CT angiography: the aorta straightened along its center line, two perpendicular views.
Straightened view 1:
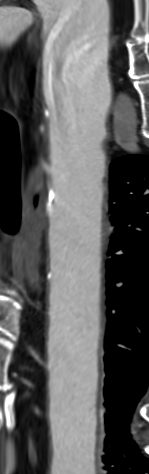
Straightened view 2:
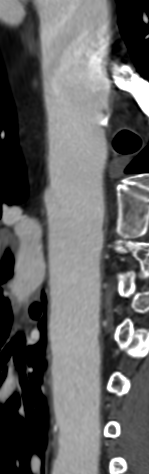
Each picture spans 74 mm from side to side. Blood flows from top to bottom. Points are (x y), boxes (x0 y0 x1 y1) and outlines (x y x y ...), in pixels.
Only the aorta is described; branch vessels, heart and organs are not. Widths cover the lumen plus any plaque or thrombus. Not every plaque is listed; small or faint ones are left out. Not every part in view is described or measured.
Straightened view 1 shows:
Aorta from the ascending part to the descending thoracic part (33 0 111 473): single lumen, without aneurysm or stenosis, greatest width here about 33 mm. Non-calcified plaque or thrombus: outline (96 431 101 435 98 456 101 464 99 473 94 472). Wall calcification: (47 113); (49 275); (51 196).
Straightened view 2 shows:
Aorta from the ascending part to the descending thoracic part (36 0 113 473): no aneurysm, dissection or stenosis, up to about 33 mm wide on this picture. Non-calcified plaque or thrombus: (53 416); (55 443). Wall calcification: (104 122).
Impression:
No aneurysm, dissection or stenosis here. Atherosclerosis, with calcified plaque and non-calcified plaque or thrombus.